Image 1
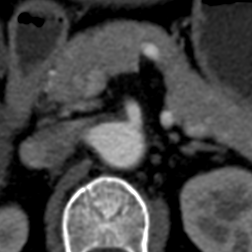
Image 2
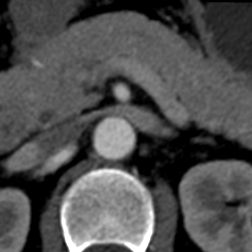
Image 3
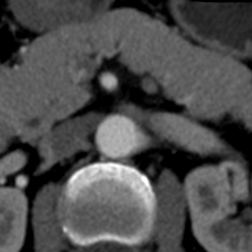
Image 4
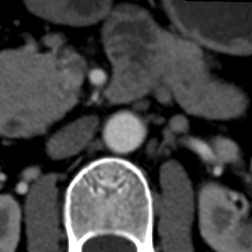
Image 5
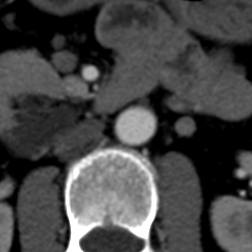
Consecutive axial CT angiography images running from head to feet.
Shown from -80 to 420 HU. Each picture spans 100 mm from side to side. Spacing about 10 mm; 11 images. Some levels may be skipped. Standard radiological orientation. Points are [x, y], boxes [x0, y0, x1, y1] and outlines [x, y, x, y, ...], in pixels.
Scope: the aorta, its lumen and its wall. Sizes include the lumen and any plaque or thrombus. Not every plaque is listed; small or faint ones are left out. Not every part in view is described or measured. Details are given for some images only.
Image 4. Abdominal aorta [104, 113, 144, 151]: unremarkable, about 16 mm across.
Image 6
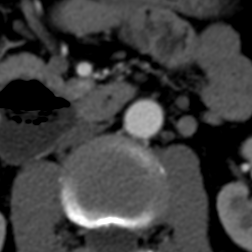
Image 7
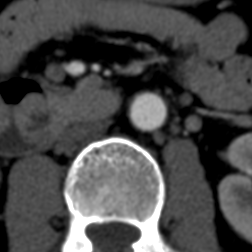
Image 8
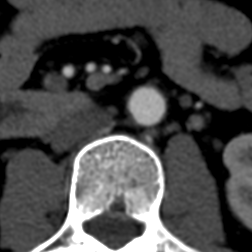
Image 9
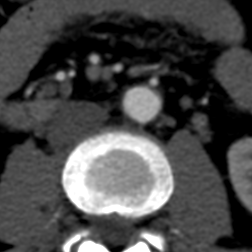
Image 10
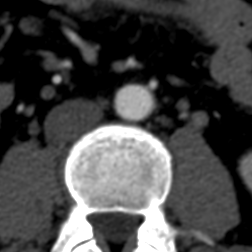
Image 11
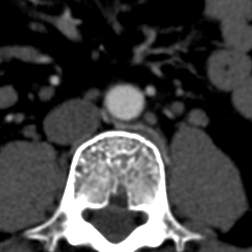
Image 10. Abdominal aorta [116, 85, 152, 119]: normal, measuring 15 by 14 mm.
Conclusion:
Normal aorta on these images.